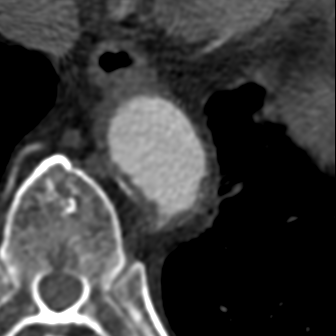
CT angiogram of the chest, axial slice.
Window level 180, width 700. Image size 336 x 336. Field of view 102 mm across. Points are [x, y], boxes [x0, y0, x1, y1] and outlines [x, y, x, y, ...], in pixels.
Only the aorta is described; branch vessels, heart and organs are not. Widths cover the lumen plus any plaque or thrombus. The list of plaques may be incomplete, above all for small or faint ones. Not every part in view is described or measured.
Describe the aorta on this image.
Descending aorta [101, 86, 214, 228]: wider than usual, about 32 mm wide, cut at a slant. Patent lumen: outline [141, 97, 163, 99, 176, 108, 190, 124, 203, 153, 203, 174, 196, 184, 192, 203, 169, 214, 161, 212, 160, 205, 112, 159, 109, 143, 112, 119, 130, 101]. Non-calcified plaque or thrombus: outline [137, 186, 159, 205, 158, 212, 147, 210, 141, 216, 138, 214, 138, 205, 133, 201], on the posterior side; [203, 198].